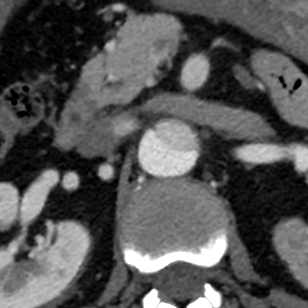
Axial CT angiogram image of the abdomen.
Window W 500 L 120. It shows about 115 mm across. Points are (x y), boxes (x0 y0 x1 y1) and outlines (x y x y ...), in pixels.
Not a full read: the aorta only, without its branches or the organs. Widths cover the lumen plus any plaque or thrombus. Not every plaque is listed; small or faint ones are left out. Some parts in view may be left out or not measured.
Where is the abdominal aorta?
Outline (161 122 184 124 193 135 195 160 179 175 155 175 140 164 140 141).
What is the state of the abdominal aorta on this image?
Dissection.
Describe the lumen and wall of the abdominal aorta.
True lumen: outline (161 122 186 126 193 135 195 146 180 148 166 143 156 133 156 125), on the left anterior side, near 210 HU. False lumen: outline (149 130 155 131 170 146 180 149 192 147 195 150 193 164 179 175 149 173 139 161 140 141), along the right posterior wall, about 280 HU.
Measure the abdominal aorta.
Diameter about 21 mm.